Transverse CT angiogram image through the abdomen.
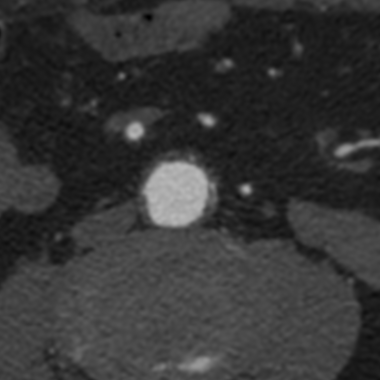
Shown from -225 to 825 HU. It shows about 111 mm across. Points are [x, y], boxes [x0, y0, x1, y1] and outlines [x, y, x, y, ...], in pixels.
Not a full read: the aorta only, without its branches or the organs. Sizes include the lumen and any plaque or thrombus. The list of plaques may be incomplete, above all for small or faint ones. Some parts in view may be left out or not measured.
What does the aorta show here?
Abdominal aorta outline [170, 146, 202, 151, 218, 167, 216, 214, 202, 230, 162, 226, 148, 214, 139, 176, 150, 156]: no aneurysm, dissection or stenosis, about 24 mm across. Lumen: outline [176, 160, 199, 167, 214, 183, 214, 189, 207, 190, 209, 197, 197, 219, 185, 226, 162, 226, 148, 214, 143, 186, 159, 163], near 480 HU. Non-calcified wall material: [169, 153], along the right anterior wall; [208, 213], on the left posterior side.